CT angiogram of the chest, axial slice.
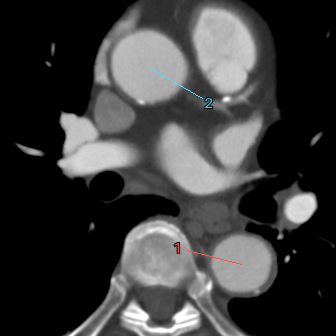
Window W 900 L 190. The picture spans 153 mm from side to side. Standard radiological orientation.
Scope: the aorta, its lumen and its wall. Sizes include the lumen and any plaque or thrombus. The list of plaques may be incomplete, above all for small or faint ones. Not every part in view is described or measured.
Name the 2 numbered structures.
1. Patent lumen of the descending thoracic aorta.
2. Patent lumen of the proximal ascending aorta.
No aneurysm, dissection or stenosis here.